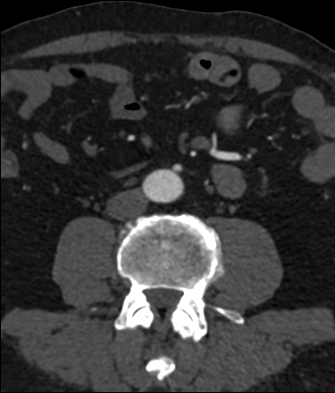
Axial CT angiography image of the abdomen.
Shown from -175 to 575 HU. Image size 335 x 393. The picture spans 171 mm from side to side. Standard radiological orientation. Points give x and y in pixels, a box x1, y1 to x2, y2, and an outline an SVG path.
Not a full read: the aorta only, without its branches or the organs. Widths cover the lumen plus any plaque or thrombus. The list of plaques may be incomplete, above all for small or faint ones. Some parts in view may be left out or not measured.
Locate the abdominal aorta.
x1=144 y1=170 x2=181 y2=201.
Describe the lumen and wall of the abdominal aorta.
Patent lumen: near 320 HU.
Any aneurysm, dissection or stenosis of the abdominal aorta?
Unremarkable.
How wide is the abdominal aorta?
Measuring 20 by 16 mm.